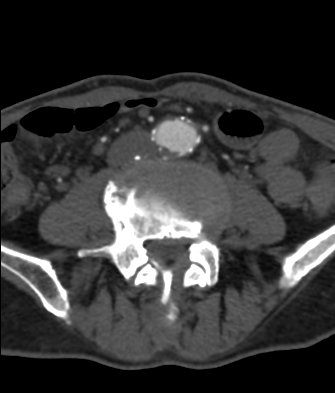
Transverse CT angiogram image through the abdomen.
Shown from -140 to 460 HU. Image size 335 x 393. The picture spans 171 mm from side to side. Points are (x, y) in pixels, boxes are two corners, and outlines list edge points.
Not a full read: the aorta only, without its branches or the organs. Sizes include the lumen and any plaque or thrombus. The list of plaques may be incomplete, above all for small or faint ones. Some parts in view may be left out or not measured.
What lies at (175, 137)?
Patent lumen of the abdominal aorta.
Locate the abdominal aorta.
(151, 119)-(201, 159).
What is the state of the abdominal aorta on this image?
No aneurysm, dissection or stenosis.
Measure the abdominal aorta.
Short axis about 20 mm (oblique cut).
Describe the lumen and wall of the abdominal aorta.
Patent lumen: outline (166, 121) (172, 121) (177, 126) (195, 131) (197, 138) (194, 140) (193, 147) (190, 147) (182, 155) (178, 151) (171, 151) (156, 142) (156, 134) (153, 130). Non-calcified wall material: (165, 151), on the right posterior side, near 60 HU.